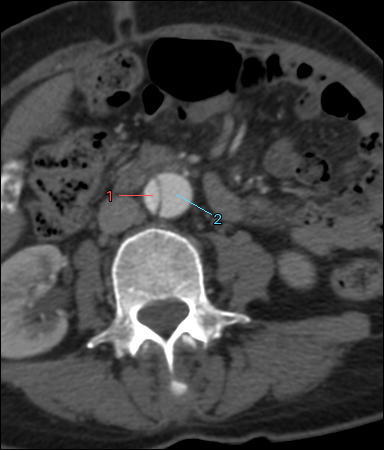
Axial CT angiography image of the abdomen.
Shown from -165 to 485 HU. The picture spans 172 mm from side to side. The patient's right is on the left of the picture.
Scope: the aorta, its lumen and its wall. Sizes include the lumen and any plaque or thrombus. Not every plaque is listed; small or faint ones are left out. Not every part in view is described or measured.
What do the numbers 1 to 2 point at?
1. True lumen of the abdominal aorta.
2. False lumen of the abdominal aorta.
Dissection of the abdominal aorta.